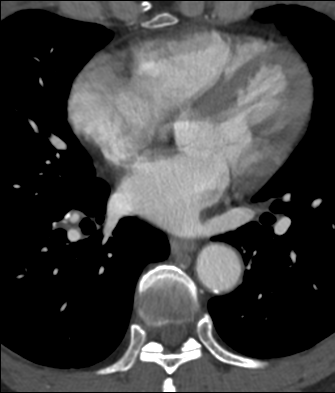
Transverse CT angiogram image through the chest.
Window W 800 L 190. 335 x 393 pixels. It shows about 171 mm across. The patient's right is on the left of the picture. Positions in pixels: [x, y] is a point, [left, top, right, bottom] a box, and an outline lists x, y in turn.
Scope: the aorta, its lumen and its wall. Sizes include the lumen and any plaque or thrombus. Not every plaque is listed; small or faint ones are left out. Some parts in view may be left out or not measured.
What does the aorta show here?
Descending thoracic aorta [198, 246, 239, 291]: no aneurysm, dissection or stenosis, measuring 23 by 21 mm. Patent lumen: near 340 HU. Calcified plaque: [216, 291], on the posterior side.